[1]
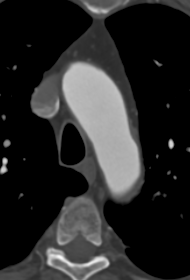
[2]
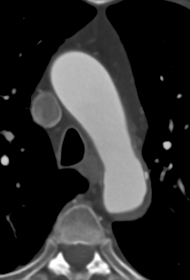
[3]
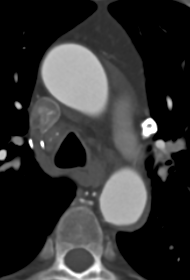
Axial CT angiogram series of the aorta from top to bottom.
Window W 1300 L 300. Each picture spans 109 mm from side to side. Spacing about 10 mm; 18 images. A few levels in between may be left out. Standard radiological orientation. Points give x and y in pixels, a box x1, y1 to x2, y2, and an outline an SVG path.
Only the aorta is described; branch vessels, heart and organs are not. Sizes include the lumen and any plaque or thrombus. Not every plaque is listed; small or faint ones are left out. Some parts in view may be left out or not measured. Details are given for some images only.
Image 1. Aortic arch outline M77 62L99 69L113 82L120 93L127 117L129 134L136 145L138 161L142 168L141 184L137 191L127 199H114L106 191L94 144L73 113L65 95L60 90V78L65 69Z: single lumen, without aneurysm or stenosis, seen along its length, about 28 mm in width. Non-calcified wall material: (x=131, y=191).
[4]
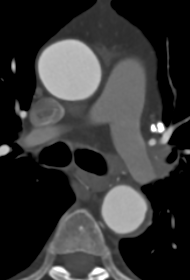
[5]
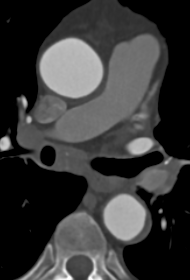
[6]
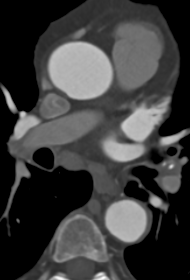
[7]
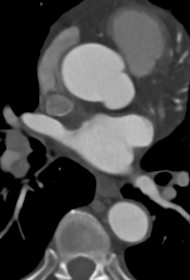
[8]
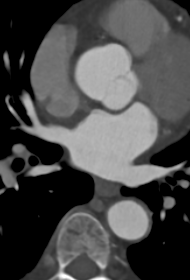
Image 8. Descending aorta x1=108 y1=201 x2=147 y2=239: no aneurysm, dissection or stenosis, measuring 24 by 21 mm.
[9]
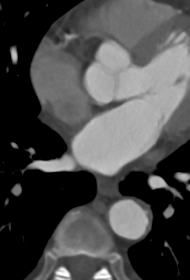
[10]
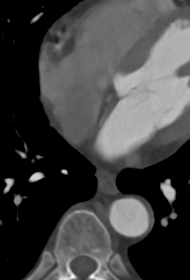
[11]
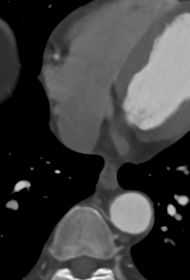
Image 11. Descending aorta x1=110 y1=193 x2=150 y2=232: not aneurysmal, dissected or narrowed, about 23 mm across.
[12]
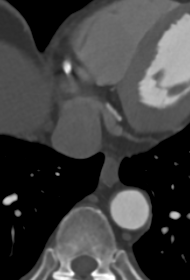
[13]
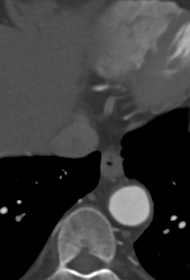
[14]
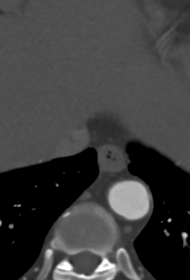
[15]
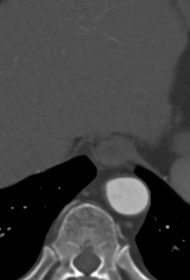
Image 13. Descending aorta x1=109 y1=186 x2=149 y2=224: single lumen, without aneurysm or stenosis, measuring 23 by 22 mm.
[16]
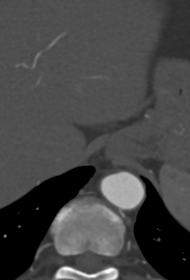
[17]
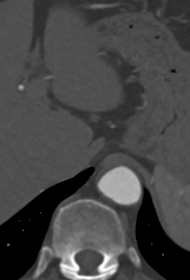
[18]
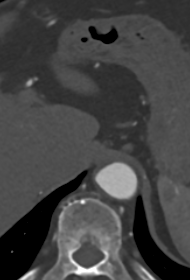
Image 17. Aorta x1=99 y1=166 x2=140 y2=203: no aneurysm, dissection or stenosis, about 20 mm wide, cut at a slant. Non-calcified wall material: (x=108, y=169), on the right anterior side.
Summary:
Borderline calibre of the ascending aorta, seen on image 4. No dissection or stenosis on these images. Atherosclerosis, with non-calcified plaque or thrombus.